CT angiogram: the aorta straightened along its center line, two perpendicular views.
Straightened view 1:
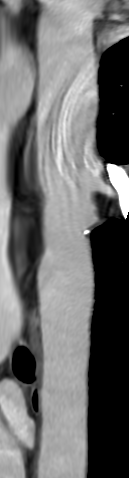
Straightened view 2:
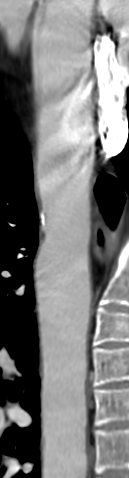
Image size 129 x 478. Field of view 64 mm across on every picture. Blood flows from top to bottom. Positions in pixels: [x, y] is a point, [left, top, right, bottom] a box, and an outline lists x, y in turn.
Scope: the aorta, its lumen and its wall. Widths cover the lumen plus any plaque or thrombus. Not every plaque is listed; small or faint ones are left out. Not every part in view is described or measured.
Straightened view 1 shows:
Aorta from the ascending part to the descending thoracic part: outline [47, 0, 79, 0, 92, 15, 91, 137, 97, 161, 82, 200, 87, 223, 92, 224, 86, 244, 91, 293, 85, 342, 85, 477, 39, 474, 44, 340, 39, 274, 46, 218, 32, 150, 37, 132, 39, 28]
- finding: not aneurysmal, dissected or narrowed
- size: greatest width here about 31 mm
- wall calcification: [86, 232]
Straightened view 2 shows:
Aorta from the ascending part to the descending thoracic part: outline [47, 0, 87, 0, 91, 32, 93, 162, 89, 184, 89, 233, 86, 255, 92, 303, 85, 338, 86, 394, 84, 402, 89, 477, 42, 477, 40, 473, 40, 465, 44, 464, 44, 372, 42, 320, 35, 258, 41, 246, 43, 219, 38, 200, 36, 110, 39, 25]
- finding: not aneurysmal, dissected or narrowed
- size: up to about 28 mm wide on this picture
- wall calcification: [42, 217]
Impression:
No aneurysm, dissection or stenosis here. Atherosclerosis, with aortic wall calcification.